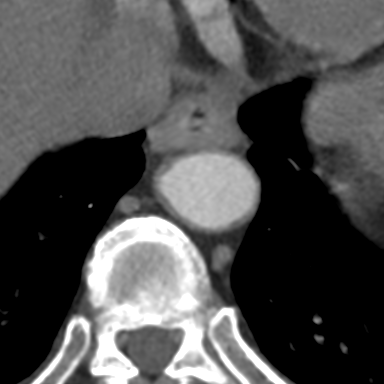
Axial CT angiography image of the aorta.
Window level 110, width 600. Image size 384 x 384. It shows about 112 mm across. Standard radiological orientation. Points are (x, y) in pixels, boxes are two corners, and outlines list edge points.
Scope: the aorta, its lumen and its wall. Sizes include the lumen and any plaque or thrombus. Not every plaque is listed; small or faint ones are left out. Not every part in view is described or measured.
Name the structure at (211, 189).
Lumen of the aorta.
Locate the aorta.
(161, 154)-(254, 226).
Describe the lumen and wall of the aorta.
Lumen: about 250 HU.
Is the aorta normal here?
No aneurysm, dissection or stenosis.
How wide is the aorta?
Short axis about 21 mm (oblique cut).